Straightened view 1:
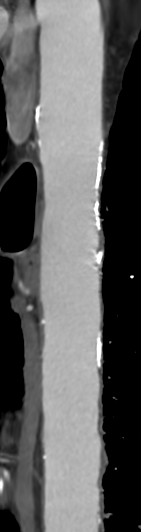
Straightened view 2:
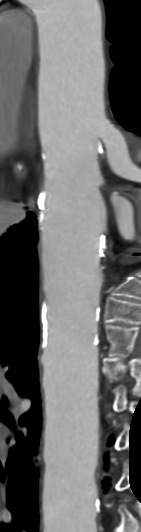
CT angiogram: the aorta straightened along its center line, two perpendicular views.
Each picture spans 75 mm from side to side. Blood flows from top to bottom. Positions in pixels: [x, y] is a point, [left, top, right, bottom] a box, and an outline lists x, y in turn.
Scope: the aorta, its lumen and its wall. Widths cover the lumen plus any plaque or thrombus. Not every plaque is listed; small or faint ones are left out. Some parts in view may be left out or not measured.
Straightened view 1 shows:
Aorta from the ascending part to the descending thoracic part [35, 0, 104, 531]: wider than usual in the descending part. Non-calcified plaque or thrombus: [101, 245]. Wall calcification: [37, 115]; [96, 205]; [99, 169]; [99, 257]; [99, 349].
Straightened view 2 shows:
Aorta from the ascending part to the descending thoracic part [19, 0, 111, 531]: mild dilatation in the descending part. Wall calcification: [40, 202]; [44, 311]; [102, 241].
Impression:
Mild dilatation of the descending thoracic aorta. Atherosclerosis, with calcified plaque and non-calcified plaque or thrombus.